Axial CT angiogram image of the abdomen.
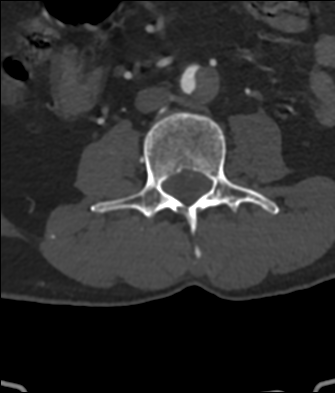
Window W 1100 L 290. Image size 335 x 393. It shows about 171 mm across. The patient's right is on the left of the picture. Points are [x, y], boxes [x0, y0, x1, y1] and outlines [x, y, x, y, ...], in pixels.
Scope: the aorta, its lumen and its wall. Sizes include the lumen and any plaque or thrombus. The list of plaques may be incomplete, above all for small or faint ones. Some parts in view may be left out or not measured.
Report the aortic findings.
Abdominal aorta: outline [190, 66, 208, 66, 218, 76, 218, 89, 209, 99, 194, 100, 182, 89, 182, 75]
- finding: dissection
- size: measuring 20 by 18 mm
- true lumen: outline [190, 66, 198, 68, 194, 74, 194, 84, 187, 93, 181, 87, 181, 79], along the right wall
- false lumen: outline [200, 66, 210, 67, 218, 76, 218, 89, 207, 100, 194, 100, 188, 95, 195, 84, 195, 74], on the left side, near 80 HU